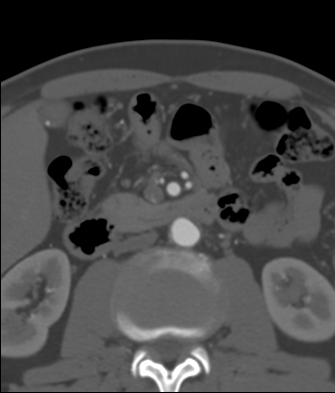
Transverse CT angiography image through the abdomen.
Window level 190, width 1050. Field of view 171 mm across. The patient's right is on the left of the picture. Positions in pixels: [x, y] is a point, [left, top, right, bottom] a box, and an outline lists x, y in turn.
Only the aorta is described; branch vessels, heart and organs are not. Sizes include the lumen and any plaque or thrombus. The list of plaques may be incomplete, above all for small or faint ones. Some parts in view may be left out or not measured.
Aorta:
Abdominal aorta [165, 217, 199, 247]: no aneurysm, dissection or stenosis, measuring 18 by 16 mm. Non-calcified plaque or thrombus: outline [166, 230, 171, 232, 171, 238, 177, 245, 176, 247, 166, 240], along the right wall, near 60 HU.
Conclusion:
No aneurysm, dissection or stenosis here. Atherosclerosis, with non-calcified plaque or thrombus.